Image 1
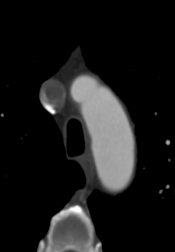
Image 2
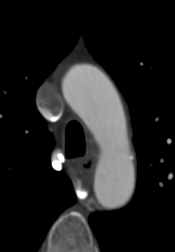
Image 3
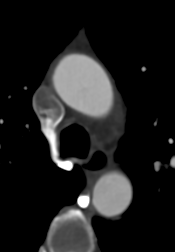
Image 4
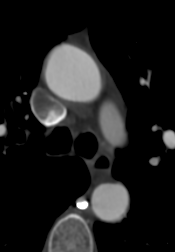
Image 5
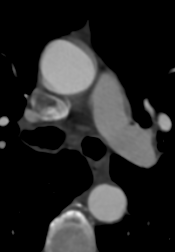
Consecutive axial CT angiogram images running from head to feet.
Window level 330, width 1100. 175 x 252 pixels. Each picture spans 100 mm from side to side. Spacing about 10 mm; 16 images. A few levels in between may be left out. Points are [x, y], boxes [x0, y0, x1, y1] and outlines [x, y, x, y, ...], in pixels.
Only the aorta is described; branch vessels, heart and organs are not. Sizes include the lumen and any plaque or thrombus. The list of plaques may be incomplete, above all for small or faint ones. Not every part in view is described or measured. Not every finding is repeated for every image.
Image 1. Aortic arch outline [79, 69, 84, 69, 99, 76, 119, 102, 133, 135, 133, 170, 126, 185, 119, 190, 110, 190, 102, 183, 97, 173, 92, 150, 92, 139, 86, 123, 77, 116, 77, 110, 69, 97, 69, 82]: single lumen, without aneurysm or stenosis, cut lengthwise, about 24 mm wide. Non-calcified wall material: [77, 105]; [97, 78].
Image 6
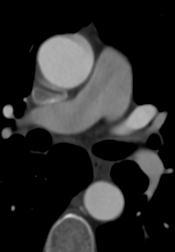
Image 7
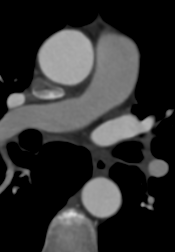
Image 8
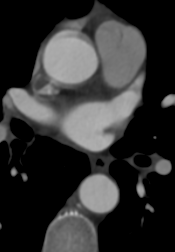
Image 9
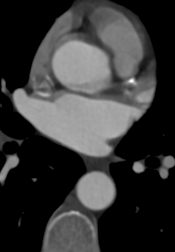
Image 8. Ascending aorta [42, 29, 98, 85]: single lumen, without aneurysm or stenosis, measuring 32 by 32 mm. Descending aorta [79, 175, 117, 212]: single lumen, without aneurysm or stenosis, about 22 mm across.
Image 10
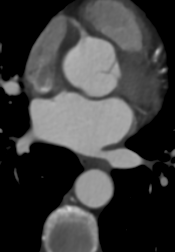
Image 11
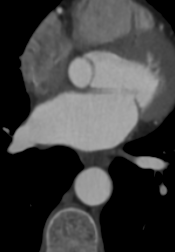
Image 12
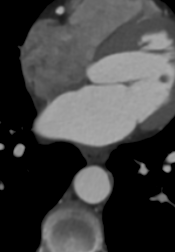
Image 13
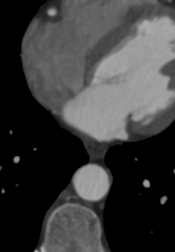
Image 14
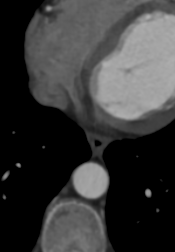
Image 10. Proximal ascending aorta [63, 35, 120, 96]: no aneurysm, dissection or stenosis, about 33 mm across. Descending aorta [75, 170, 112, 206]: no aneurysm, dissection or stenosis, 22 x 21 mm.
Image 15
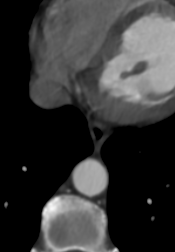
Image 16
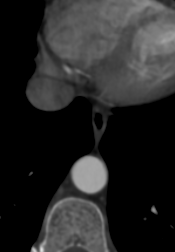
Image 15. Descending aorta [73, 159, 107, 195]: single lumen, without aneurysm or stenosis, 21 x 20 mm.
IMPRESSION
No aneurysm, dissection or stenosis on these images. Atherosclerosis, with non-calcified plaque or thrombus.